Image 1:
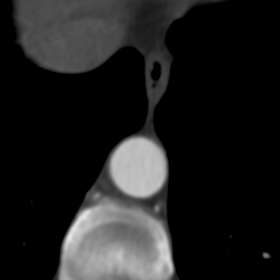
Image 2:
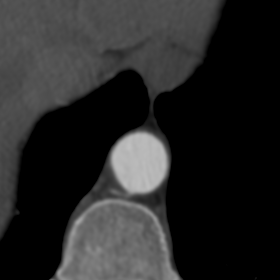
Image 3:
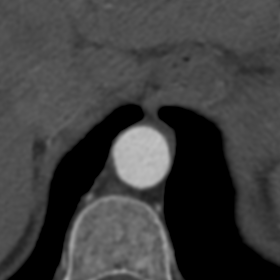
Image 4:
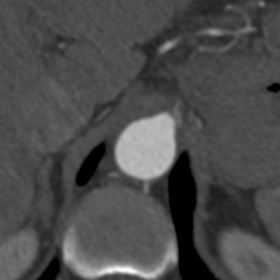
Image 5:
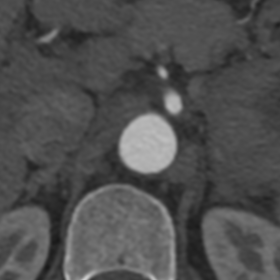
CT angiography of the aorta, axial stack going downward.
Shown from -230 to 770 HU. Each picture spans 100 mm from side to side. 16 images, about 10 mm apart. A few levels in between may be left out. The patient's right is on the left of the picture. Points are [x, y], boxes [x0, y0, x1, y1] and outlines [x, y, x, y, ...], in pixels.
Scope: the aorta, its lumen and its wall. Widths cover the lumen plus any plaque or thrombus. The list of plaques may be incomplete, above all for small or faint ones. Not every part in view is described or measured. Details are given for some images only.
Image 4. Aorta outline [153, 116, 167, 116, 175, 122, 175, 155, 161, 175, 133, 177, 117, 164, 116, 142, 133, 121]: no aneurysm, dissection or stenosis, measuring 25 by 21 mm.
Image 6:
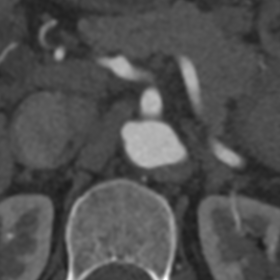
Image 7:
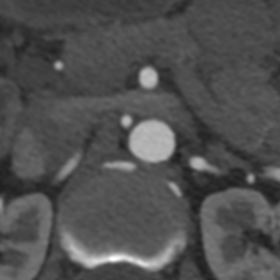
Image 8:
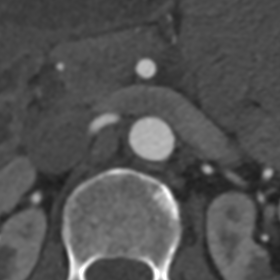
Image 6. Abdominal aorta outline [145, 117, 165, 123, 175, 133, 180, 142, 180, 152, 173, 163, 142, 167, 127, 154, 121, 129, 127, 121, 141, 121]: single lumen, without aneurysm or stenosis, about 17 mm wide, cut at a slant.
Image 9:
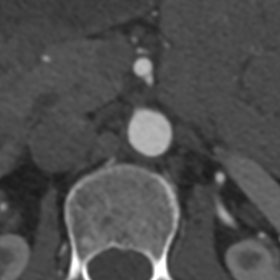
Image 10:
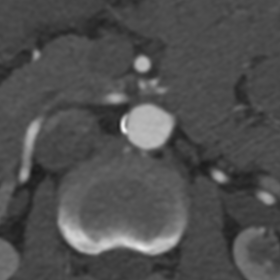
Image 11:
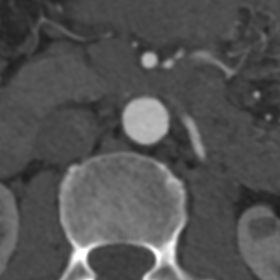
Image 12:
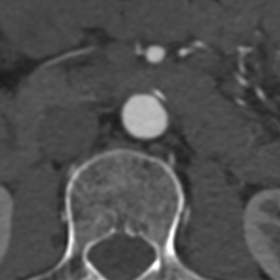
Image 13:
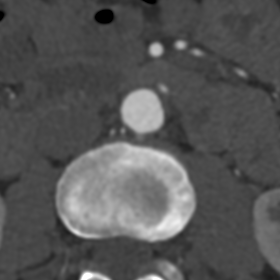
Image 13. Abdominal aorta outline [137, 89, 150, 89, 160, 101, 163, 120, 155, 130, 136, 133, 121, 118, 123, 99]: no aneurysm, dissection or stenosis, diameter about 16 mm.
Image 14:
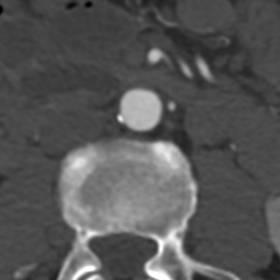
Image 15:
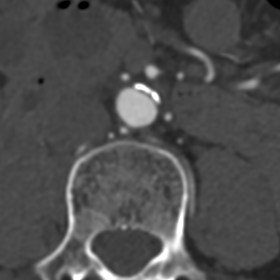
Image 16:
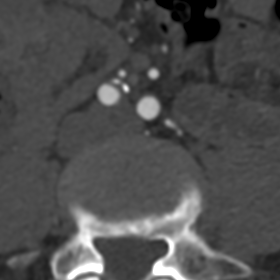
Image 15. Abdominal aorta outline [126, 87, 144, 87, 156, 99, 156, 114, 148, 124, 129, 126, 119, 116, 117, 96]: not aneurysmal, dissected or narrowed, about 15 mm across. Lumen: [132, 109]. Wall calcification: [140, 87], on the left anterior side.
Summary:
No aneurysm, dissection or stenosis on these images. Atherosclerosis, with aortic wall calcification.